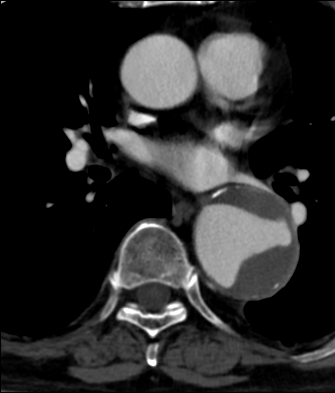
Axial CT angiography image of the chest.
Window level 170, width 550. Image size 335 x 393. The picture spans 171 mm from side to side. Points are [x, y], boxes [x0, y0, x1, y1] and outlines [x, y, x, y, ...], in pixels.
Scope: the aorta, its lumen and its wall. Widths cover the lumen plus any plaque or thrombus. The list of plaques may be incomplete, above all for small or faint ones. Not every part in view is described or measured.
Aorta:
Ascending aorta outline [154, 35, 176, 38, 188, 49, 194, 62, 194, 87, 184, 100, 173, 105, 145, 105, 131, 95, 122, 80, 123, 64, 130, 50, 144, 39]: borderline calibre; not dissected or narrowed, about 37 mm across. Lumen: about 260 HU.
Descending thoracic aorta outline [219, 189, 257, 191, 273, 199, 286, 212, 295, 237, 296, 259, 290, 275, 275, 290, 259, 296, 233, 294, 213, 283, 203, 270, 195, 248, 194, 227, 200, 210, 210, 195]: aneurysm, 58 x 51 mm. Lumen: outline [218, 204, 235, 207, 263, 220, 282, 220, 290, 232, 288, 244, 275, 244, 244, 258, 229, 286, 223, 286, 206, 271, 199, 258, 197, 248, 197, 226, 200, 215, 206, 207], about 240 HU. Non-calcified wall material: [256, 204], along the anterior wall; [262, 272], on the left posterior side. Calcified plaque: [215, 194], along the right anterior wall.
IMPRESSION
Borderline calibre of the ascending aorta. Aneurysm of the descending thoracic aorta. Calcified plaque and non-calcified plaque or thrombus.